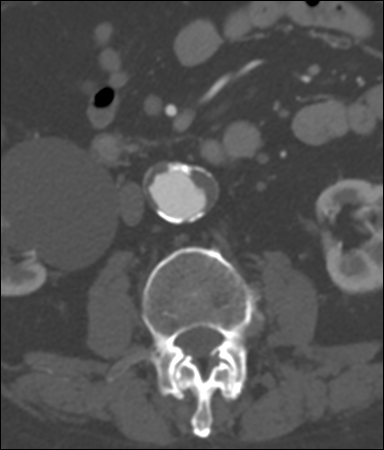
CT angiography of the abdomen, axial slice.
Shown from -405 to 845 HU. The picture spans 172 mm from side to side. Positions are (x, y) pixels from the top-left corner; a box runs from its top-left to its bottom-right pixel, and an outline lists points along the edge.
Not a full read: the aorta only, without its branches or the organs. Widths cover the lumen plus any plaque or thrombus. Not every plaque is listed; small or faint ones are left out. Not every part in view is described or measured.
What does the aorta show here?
Abdominal aorta (144, 159)-(216, 222): aneurysmal dilatation, about 27 mm wide, cut at a slant. Lumen: outline (167, 171) (182, 171) (183, 174) (189, 174) (194, 185) (204, 193) (203, 209) (184, 217) (173, 215) (158, 206) (149, 187) (158, 174), near 460 HU. Non-calcified wall material: outline (156, 159) (162, 159) (167, 170) (158, 173) (153, 177) (152, 183) (148, 184) (155, 169) (152, 163), on the right anterior side; outline (192, 171) (204, 174) (216, 184) (216, 194) (209, 207) (206, 207) (206, 191) (203, 187) (196, 186) (191, 179), on the left side. Calcified plaque: (170, 219), on the posterior side; (184, 168), on the anterior side; (199, 215), on the left posterior side.